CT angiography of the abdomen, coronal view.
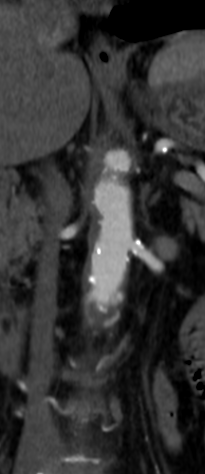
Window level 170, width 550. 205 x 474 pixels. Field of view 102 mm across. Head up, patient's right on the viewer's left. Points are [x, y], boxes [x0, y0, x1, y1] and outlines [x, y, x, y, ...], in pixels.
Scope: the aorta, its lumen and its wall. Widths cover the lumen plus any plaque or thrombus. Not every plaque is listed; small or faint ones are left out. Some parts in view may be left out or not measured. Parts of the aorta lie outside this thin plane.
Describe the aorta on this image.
Abdominal aorta [83, 151, 135, 320]: single lumen, without dissection or stenosis; this cut does not show the true width, cut off-center by this plane. Patent lumen: outline [112, 175, 128, 193, 132, 242, 122, 280, 117, 286, 121, 299, 99, 307, 97, 301, 89, 297, 93, 290, 91, 255, 100, 252, 95, 242, 99, 240, 103, 218, 93, 201, 97, 185, 101, 180, 110, 180]. Non-calcified wall material: [87, 286]; outline [88, 298, 95, 301, 96, 308, 100, 311, 105, 312, 111, 304, 113, 314, 104, 320, 88, 319, 86, 303]; outline [93, 204, 101, 217, 98, 221, 100, 234, 94, 242, 93, 253, 88, 256, 90, 216]. Calcified plaque: [92, 279]; [98, 251].